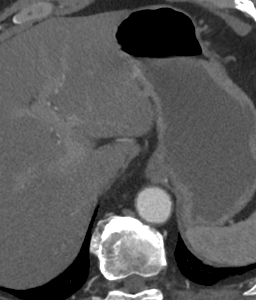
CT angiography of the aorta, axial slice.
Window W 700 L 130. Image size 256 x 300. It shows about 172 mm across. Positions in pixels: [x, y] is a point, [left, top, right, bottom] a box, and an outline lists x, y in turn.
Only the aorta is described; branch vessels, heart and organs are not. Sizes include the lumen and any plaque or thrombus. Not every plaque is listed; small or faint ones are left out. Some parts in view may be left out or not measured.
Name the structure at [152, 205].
Lumen of the aorta.
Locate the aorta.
[138, 189, 169, 221].
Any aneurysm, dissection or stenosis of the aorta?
No aneurysm, dissection or stenosis.
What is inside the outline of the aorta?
Lumen: about 260 HU.
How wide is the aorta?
Diameter about 22 mm.